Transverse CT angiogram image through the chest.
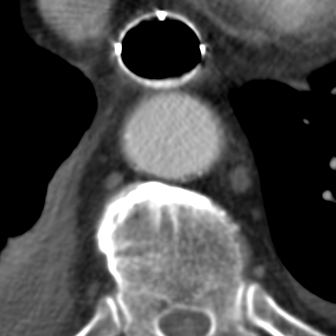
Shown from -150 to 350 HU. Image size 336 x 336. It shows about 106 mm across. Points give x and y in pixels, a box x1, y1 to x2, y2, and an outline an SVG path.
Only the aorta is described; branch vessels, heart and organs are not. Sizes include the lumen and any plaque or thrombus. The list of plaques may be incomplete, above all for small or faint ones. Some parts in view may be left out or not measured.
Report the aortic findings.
Descending aorta x1=124 y1=94 x2=219 y2=178: single lumen, without aneurysm or stenosis, measuring 30 by 27 mm.